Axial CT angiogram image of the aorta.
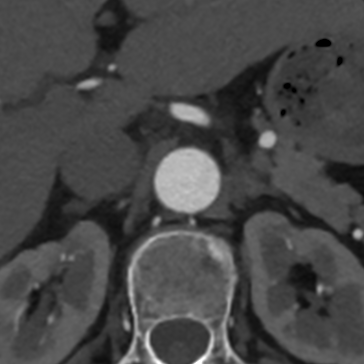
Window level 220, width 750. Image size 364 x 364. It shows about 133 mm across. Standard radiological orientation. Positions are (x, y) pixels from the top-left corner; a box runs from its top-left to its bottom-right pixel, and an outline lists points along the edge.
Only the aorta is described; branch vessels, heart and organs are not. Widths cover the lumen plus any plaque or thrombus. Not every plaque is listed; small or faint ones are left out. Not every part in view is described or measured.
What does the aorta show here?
Aorta (156, 151)-(216, 209): no aneurysm, dissection or stenosis, measuring 23 by 22 mm.